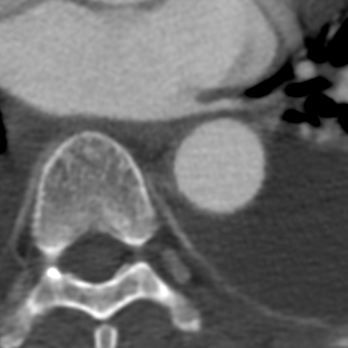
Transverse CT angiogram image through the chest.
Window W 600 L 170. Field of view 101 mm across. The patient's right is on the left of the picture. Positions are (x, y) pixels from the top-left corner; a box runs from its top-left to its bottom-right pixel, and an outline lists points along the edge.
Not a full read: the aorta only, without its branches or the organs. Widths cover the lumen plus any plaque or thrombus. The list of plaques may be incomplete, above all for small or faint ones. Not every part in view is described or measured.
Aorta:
Descending aorta outline (215, 120) (245, 125) (261, 145) (257, 190) (231, 211) (198, 206) (177, 187) (175, 176) (175, 157) (182, 141) (201, 125): single lumen, without aneurysm or stenosis, measuring 27 by 25 mm. Patent lumen: near 270 HU.
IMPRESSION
No aneurysm, dissection or stenosis here.